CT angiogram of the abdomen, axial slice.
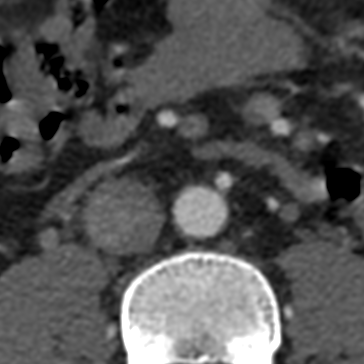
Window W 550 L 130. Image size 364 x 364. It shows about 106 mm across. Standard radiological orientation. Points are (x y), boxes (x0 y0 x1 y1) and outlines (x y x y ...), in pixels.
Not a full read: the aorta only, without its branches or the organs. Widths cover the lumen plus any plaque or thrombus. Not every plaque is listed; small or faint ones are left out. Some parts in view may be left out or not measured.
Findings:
Abdominal aorta (175 187 224 235): unremarkable, 15 x 14 mm. Lumen: near 220 HU.
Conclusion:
Normal aorta here.